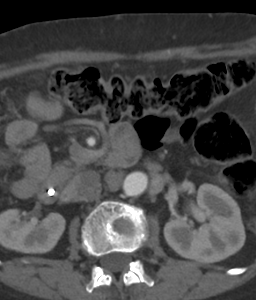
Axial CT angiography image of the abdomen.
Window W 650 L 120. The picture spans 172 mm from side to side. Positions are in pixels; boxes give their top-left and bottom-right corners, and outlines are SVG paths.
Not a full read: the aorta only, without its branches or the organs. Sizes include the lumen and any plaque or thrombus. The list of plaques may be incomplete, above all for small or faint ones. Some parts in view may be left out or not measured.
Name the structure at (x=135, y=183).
Patent lumen of the abdominal aorta.
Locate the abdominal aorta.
Outline M135 172H140L146 176V187L135 195H128L124 189V181L128 175Z.
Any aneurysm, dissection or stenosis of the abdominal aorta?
Not aneurysmal, dissected or narrowed.
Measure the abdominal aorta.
Measuring 18 by 14 mm.
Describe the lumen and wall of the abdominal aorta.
Patent lumen: about 250 HU.